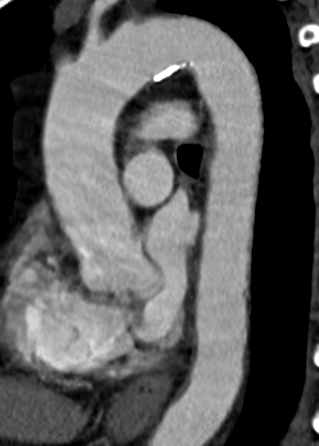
CT angiogram, oblique sagittal view along the aortic arch.
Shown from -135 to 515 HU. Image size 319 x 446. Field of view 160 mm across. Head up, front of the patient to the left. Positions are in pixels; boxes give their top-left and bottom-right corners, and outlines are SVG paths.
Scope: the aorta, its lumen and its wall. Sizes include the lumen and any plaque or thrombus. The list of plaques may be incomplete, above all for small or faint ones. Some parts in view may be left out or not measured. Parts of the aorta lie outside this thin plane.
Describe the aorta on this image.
Aorta from the ascending part to the descending thoracic part outline M150 19L212 26L241 51L259 91L262 132L246 246L244 362L233 400L201 445H150L191 382L197 360L203 235L218 144L194 69L147 80L117 114L111 155L130 228H65L47 184L43 139L60 66L85 61L105 39Z: borderline in width in the ascending part, below aneurysm size; no dissection or stenosis, up to about 35 mm wide on this picture. Calcified plaque: (x=158, y=77); (x=183, y=65).